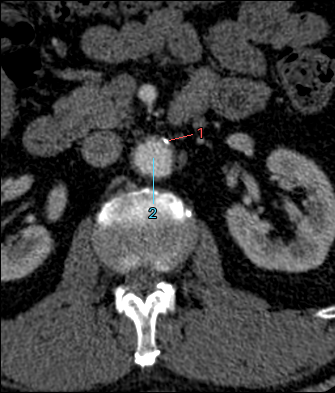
Transverse CT angiography image through the abdomen.
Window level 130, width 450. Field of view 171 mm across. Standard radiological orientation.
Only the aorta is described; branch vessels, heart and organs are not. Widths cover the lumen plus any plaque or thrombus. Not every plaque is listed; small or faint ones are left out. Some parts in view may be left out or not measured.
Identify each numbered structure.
1. Calcified plaque in the abdominal aorta.
2. Patent lumen of the abdominal aorta.
No aneurysm, dissection or stenosis here. Atherosclerosis, with calcified and non-calcified wall material.